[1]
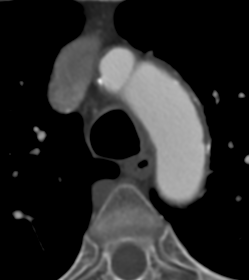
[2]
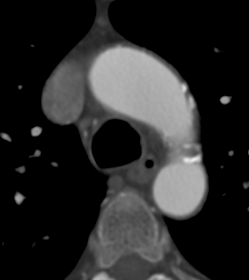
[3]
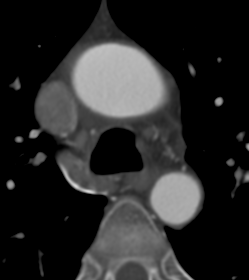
Axial CT angiogram series of the aorta from top to bottom.
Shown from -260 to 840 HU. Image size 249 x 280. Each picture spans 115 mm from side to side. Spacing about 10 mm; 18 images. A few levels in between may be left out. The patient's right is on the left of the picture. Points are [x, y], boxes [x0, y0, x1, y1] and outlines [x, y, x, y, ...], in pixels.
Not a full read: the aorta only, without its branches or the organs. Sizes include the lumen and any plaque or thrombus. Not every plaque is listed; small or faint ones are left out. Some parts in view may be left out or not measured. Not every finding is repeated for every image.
Image 2. Aortic arch outline [109, 44, 145, 51, 156, 58, 184, 83, 193, 99, 191, 130, 199, 145, 205, 191, 199, 204, 187, 215, 164, 212, 153, 197, 156, 175, 169, 162, 166, 143, 156, 128, 111, 110, 92, 92, 89, 70, 93, 60]: single lumen, without aneurysm or stenosis, cut lengthwise, about 30 mm wide. Wall calcification: [194, 159].
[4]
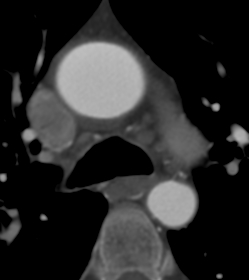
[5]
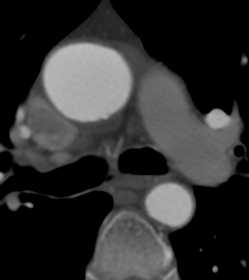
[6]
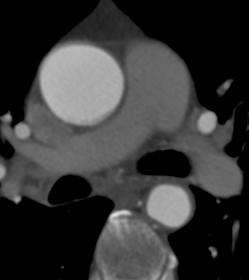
Image 4. Ascending aorta [56, 41, 143, 119]: borderline calibre; not dissected or narrowed, diameter about 38 mm. Descending thoracic aorta [147, 179, 196, 226]: single lumen, without aneurysm or stenosis, 24 x 22 mm.
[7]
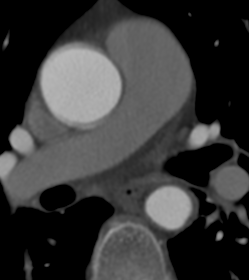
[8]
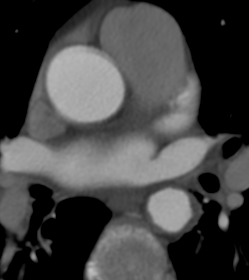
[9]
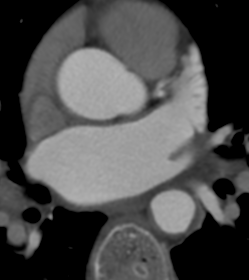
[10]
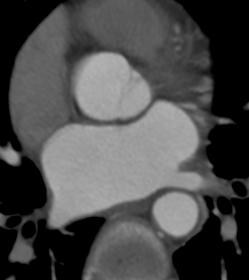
Image 7. Proximal ascending aorta [39, 45, 122, 127]: slightly wide (borderline), with no dissection or stenosis, about 38 mm across. Descending thoracic aorta [146, 187, 191, 231]: single lumen, without aneurysm or stenosis, about 21 mm across.
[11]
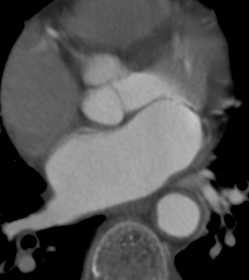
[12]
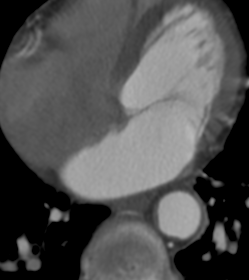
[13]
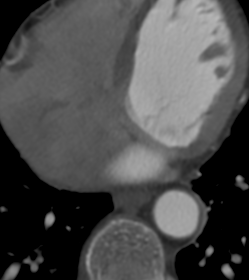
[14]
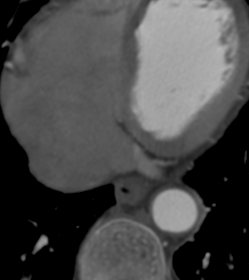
Image 11. Descending thoracic aorta [153, 192, 199, 237]: single lumen, without aneurysm or stenosis, about 22 mm across.
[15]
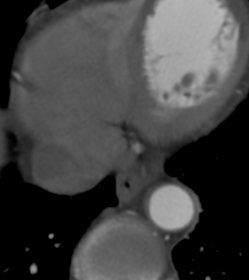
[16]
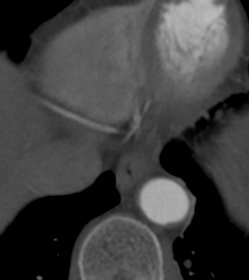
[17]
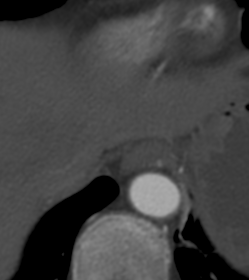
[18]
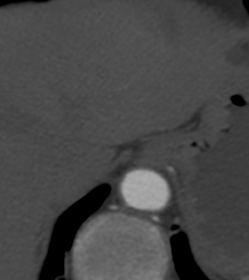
Image 18. Aorta [121, 169, 168, 209]: single lumen, without aneurysm or stenosis, 23 x 19 mm.
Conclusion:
Borderline calibre of the ascending aorta, seen from images 4 to 7. No dissection or stenosis on these images. Calcified and non-calcified wall material.